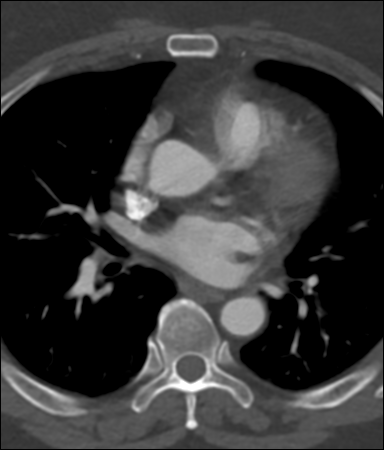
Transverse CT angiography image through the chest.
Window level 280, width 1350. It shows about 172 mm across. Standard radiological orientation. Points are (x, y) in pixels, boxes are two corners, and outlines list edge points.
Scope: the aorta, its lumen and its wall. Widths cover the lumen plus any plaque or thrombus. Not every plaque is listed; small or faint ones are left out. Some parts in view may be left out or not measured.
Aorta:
Ascending aorta outline (168, 140) (190, 146) (213, 163) (213, 176) (197, 191) (185, 195) (163, 195) (149, 188) (149, 168) (153, 152) (159, 144): single lumen, without dissection or stenosis; this cut does not show the true width, short axis about 25 mm (oblique cut).
Descending aorta outline (240, 297) (255, 297) (263, 308) (263, 321) (260, 326) (246, 335) (230, 332) (221, 322) (224, 306): not aneurysmal, dissected or narrowed, 20 x 17 mm.
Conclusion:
No dissection or stenosis here.